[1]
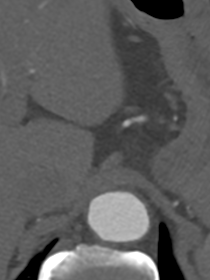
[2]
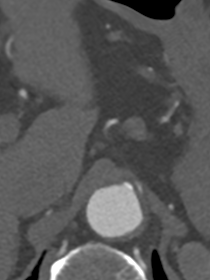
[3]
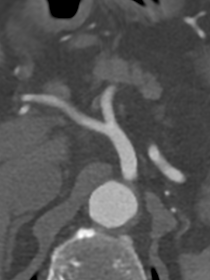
CT angiography of the aorta, axial stack going downward.
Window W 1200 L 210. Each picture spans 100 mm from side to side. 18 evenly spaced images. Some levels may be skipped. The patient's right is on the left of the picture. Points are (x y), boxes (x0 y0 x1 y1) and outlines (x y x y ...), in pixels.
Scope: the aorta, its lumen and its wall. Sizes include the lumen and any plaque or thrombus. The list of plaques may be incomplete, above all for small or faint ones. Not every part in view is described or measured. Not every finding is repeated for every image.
Image 2. Aorta outline (123 182 130 182 135 188 140 209 139 223 125 233 104 236 89 223 87 215 89 199 96 188 108 188): not aneurysmal, dissected or narrowed, measuring 27 by 25 mm.
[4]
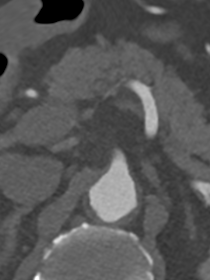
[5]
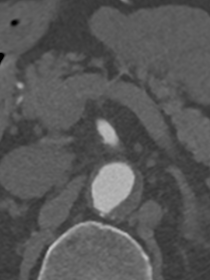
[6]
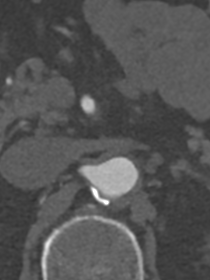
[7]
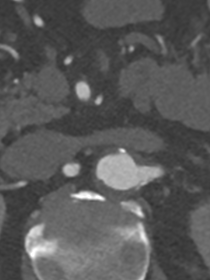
Image 6. Aorta outline (110 155 127 158 139 174 136 192 120 204 103 204 92 195 89 188 89 169 102 158): single lumen, without aneurysm or stenosis, 25 x 24 mm. Patent lumen: (115 177). Non-calcified plaque or thrombus: (118 200), on the left posterior side. Wall calcification: (95 192), on the right posterior side.
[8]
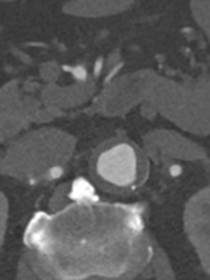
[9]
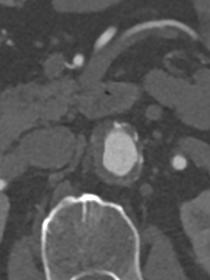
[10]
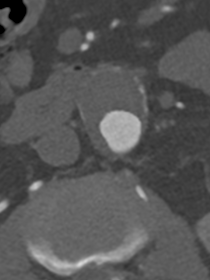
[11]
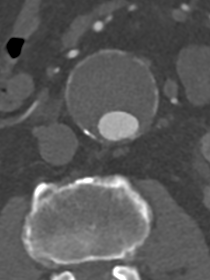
Image 10. Abdominal aorta outline (101 67 118 67 124 73 131 75 140 85 140 92 146 101 142 132 136 142 125 150 103 147 89 132 82 113 81 97 84 85 92 73): aneurysmal dilatation, short axis about 30 mm (oblique cut). Patent lumen: (121 130), on the posterior side. Non-calcified plaque or thrombus: (110 91), along the right anterior wall.
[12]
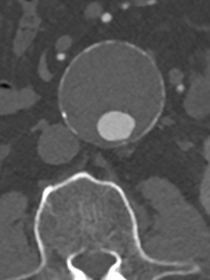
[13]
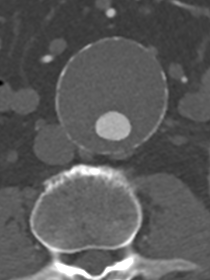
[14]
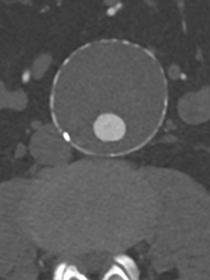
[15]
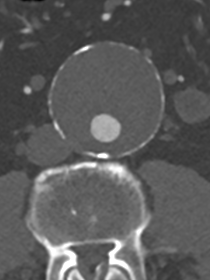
Image 14. Abdominal aorta outline (98 40 116 40 143 47 160 66 166 80 166 108 152 137 136 150 116 156 111 156 102 149 87 153 69 142 54 125 53 107 50 102 51 87 57 71 77 49): aneurysmal dilatation, diameter about 56 mm. Patent lumen: (109 127), on the posterior side. Non-calcified plaque or thrombus: (111 80). Wall calcification: (66 136), on the right posterior side.
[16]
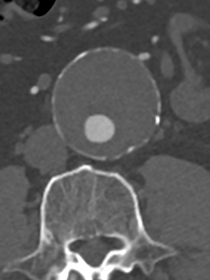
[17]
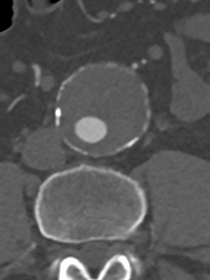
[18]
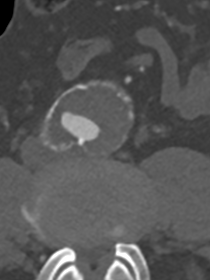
Image 17. Abdominal aorta outline (93 61 115 61 130 68 142 80 149 95 149 120 145 128 129 147 119 152 82 153 74 150 65 141 64 130 54 123 54 111 63 82 77 68): aneurysm, 46 x 44 mm. Patent lumen: (91 129), on the right posterior side. Non-calcified plaque or thrombus: (109 96). Wall calcification: (58 112), on the right side; (130 143), along the left posterior wall.
Summary:
Aneurysm of the abdominal aorta, seen from images 10 to 18, widest on image 14 (short axis about 55 mm). Calcified and non-calcified wall material.